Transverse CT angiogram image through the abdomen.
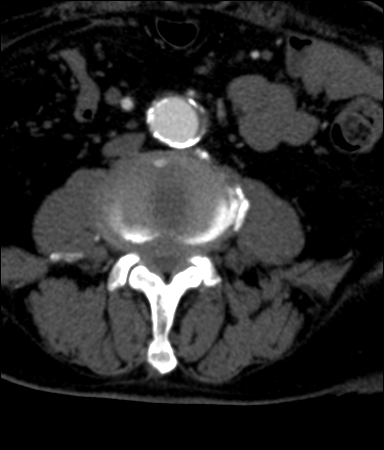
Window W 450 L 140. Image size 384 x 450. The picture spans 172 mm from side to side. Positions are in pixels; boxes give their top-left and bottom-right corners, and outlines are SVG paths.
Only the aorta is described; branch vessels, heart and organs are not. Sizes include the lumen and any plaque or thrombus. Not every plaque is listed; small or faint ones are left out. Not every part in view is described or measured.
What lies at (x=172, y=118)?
Patent lumen of the abdominal aorta.
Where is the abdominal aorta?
Outline M184 95H191L200 105L203 113V132L200 138L188 147H172L152 133L149 112L159 99Z.
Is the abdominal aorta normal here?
Not aneurysmal, dissected or narrowed.
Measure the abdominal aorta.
Diameter about 25 mm.
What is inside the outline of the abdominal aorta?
Patent lumen: outline M168 98L183 99L187 104H191L197 119L195 134L177 140L161 134L156 128L150 129L156 107L166 104Z, about 240 HU. Non-calcified wall material: (x=200, y=114), on the left side. Wall calcification: (x=151, y=110), along the right wall; (x=189, y=143), on the posterior side; (x=192, y=102), along the left anterior wall.